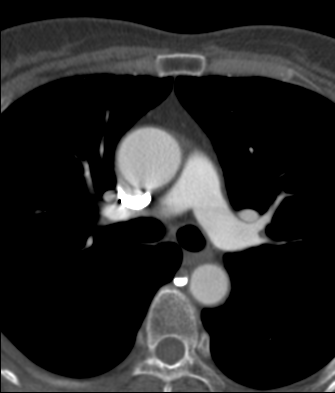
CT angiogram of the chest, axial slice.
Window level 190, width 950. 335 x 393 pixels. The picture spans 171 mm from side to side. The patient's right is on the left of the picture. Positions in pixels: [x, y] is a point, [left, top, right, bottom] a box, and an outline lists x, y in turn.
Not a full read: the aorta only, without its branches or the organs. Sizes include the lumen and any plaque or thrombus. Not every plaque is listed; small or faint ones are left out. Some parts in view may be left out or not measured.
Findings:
Ascending aorta [119, 127, 180, 189]: not aneurysmal, dissected or narrowed, measuring 33 by 31 mm. Contrast-filled lumen: near 380 HU.
Descending aorta [190, 265, 227, 303]: single lumen, without aneurysm or stenosis, about 20 mm across. Contrast-filled lumen: about 340 HU.
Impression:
No aneurysm, dissection or stenosis here.